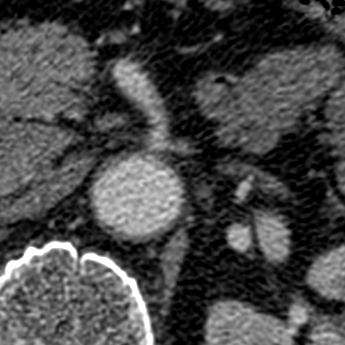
Axial CT angiogram image of the aorta.
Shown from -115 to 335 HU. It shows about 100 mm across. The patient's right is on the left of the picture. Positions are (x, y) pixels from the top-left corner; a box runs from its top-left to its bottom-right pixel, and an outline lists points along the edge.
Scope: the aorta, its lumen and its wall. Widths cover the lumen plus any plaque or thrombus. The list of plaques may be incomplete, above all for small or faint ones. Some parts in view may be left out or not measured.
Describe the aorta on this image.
Aorta: (94, 157)-(182, 234)
- finding: not aneurysmal, dissected or narrowed
- size: diameter about 24 mm